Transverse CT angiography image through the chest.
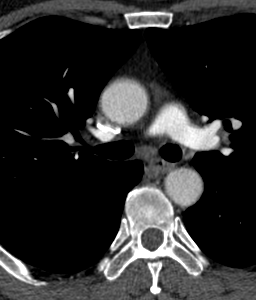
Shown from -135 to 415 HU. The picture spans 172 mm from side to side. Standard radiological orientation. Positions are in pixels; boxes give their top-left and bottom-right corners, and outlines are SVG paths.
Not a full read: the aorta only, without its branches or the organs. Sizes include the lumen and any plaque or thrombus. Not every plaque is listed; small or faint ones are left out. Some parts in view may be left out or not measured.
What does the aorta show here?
Ascending aorta x1=102 y1=81 x2=146 y2=123: single lumen, without aneurysm or stenosis, about 30 mm across. Contrast-filled lumen: near 250 HU.
Descending aorta x1=166 y1=169 x2=201 y2=205: unremarkable, measuring 25 by 24 mm. Contrast-filled lumen: about 240 HU.